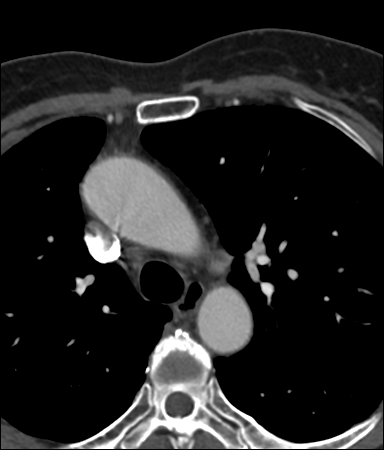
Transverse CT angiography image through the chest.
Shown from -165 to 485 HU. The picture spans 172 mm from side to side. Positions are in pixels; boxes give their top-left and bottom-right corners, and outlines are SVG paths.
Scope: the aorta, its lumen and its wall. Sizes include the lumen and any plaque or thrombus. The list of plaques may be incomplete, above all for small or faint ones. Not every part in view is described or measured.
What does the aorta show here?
Ascending aorta outline M109 158L139 161L168 184L195 226L197 246L191 252H174L122 236L89 206L83 194V184L89 172Z: not aneurysmal, dissected or narrowed, cut lengthwise, about 31 mm wide.
Descending thoracic aorta outline M218 288L233 290L243 301L249 315L248 338L233 350H215L210 347L203 340L198 326V317L204 300Z: not aneurysmal, dissected or narrowed, short axis about 23 mm (oblique cut). Contrast-filled lumen: about 250 HU.